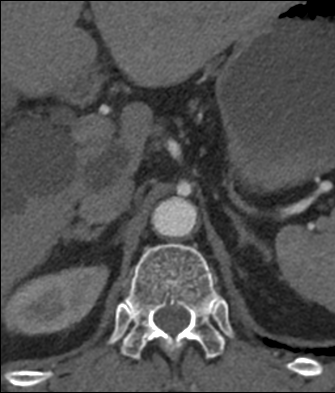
Transverse CT angiography image through the aorta.
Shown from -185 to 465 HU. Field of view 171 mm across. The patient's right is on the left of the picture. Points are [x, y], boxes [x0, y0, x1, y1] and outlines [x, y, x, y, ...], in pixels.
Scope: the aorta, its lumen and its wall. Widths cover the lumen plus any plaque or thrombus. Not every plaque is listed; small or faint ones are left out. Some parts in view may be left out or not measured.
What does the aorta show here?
Aorta [155, 200, 194, 235]: not aneurysmal, dissected or narrowed, measuring 21 by 18 mm.